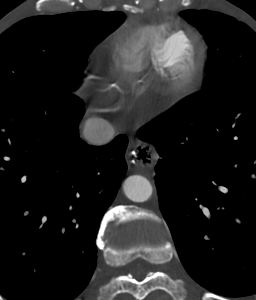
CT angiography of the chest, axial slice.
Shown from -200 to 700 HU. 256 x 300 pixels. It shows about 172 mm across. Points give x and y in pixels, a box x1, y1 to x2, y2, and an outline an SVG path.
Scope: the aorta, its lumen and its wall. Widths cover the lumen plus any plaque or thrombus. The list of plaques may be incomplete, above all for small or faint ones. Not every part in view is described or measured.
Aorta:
Descending aorta outline M132 176L144 178L151 187L150 194L142 201L133 200L126 194L125 182Z: single lumen, without aneurysm or stenosis, 19 x 17 mm.
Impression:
No aneurysm, dissection or stenosis here.